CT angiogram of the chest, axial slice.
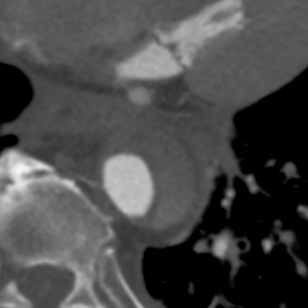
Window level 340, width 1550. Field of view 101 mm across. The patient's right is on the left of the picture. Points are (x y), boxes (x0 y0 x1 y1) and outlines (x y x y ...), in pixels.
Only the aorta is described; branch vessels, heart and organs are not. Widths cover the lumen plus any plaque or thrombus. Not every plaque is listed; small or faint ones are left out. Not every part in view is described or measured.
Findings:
Descending aorta (98 123 201 231): dissected, with a true and a false lumen, about 33 mm wide, cut at a slant. True lumen: outline (115 154 139 156 152 175 154 196 144 216 127 216 102 187 102 164), on the right side, about 690 HU. False lumen: (174 172), about 80 HU.
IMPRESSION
Dissection of the descending aorta.